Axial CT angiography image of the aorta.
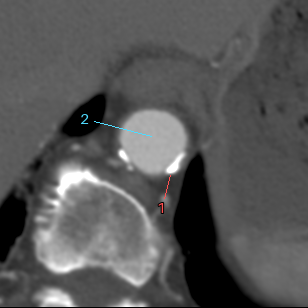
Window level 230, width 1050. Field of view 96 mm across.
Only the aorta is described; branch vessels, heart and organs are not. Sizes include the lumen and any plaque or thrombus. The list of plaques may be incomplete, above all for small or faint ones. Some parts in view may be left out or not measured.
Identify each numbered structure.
1. Calcified plaque in the aorta.
2. Contrast-filled lumen of the aorta.
No aneurysm, dissection or stenosis here. Atherosclerosis, with calcified plaque.